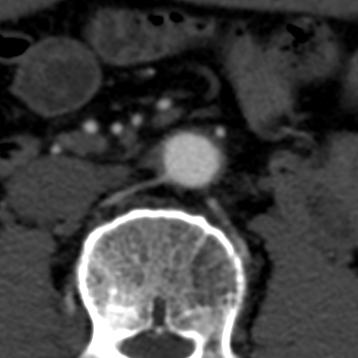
CT angiography of the abdomen, axial slice.
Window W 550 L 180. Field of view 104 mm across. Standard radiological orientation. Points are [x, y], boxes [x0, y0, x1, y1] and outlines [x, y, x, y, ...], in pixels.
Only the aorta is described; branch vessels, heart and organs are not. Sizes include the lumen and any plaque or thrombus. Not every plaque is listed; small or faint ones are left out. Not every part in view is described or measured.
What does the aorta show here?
Abdominal aorta: outline [185, 127, 208, 132, 220, 147, 220, 169, 203, 186, 175, 186, 159, 170, 161, 141, 170, 132]
- finding: single lumen, without aneurysm or stenosis
- size: measuring 19 by 18 mm
- patent lumen: outline [178, 134, 202, 136, 217, 150, 217, 170, 201, 186, 186, 186, 164, 175, 165, 144]